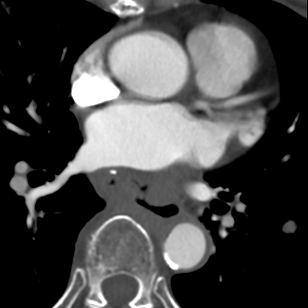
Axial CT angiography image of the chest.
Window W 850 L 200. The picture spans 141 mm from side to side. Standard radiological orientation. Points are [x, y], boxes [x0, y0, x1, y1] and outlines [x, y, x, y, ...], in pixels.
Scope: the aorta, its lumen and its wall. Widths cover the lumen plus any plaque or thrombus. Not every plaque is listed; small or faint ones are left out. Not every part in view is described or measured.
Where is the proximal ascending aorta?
[110, 34, 187, 96].
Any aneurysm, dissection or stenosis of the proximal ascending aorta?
Single lumen, without aneurysm or stenosis.
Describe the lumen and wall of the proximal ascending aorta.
Contrast-filled lumen: about 460 HU.
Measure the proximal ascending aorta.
Short axis about 28 mm (oblique cut).
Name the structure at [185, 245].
Contrast-filled lumen of the descending thoracic aorta.
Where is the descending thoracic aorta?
[160, 220, 210, 270].
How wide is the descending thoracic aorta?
24 x 23 mm.
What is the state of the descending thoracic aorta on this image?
Single lumen, without aneurysm or stenosis.
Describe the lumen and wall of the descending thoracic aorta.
Contrast-filled lumen: outline [182, 224, 189, 224, 198, 229, 204, 242, 200, 258, 193, 265, 185, 267, 173, 262, 166, 253, 167, 239, 171, 232], about 420 HU. Non-calcified wall material: outline [173, 223, 176, 223, 176, 226, 166, 239, 165, 251, 161, 251, 161, 236], along the right anterior wall. Wall calcification: [173, 266], on the right posterior side.